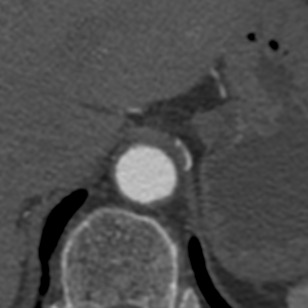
Axial CT angiogram image of the aorta.
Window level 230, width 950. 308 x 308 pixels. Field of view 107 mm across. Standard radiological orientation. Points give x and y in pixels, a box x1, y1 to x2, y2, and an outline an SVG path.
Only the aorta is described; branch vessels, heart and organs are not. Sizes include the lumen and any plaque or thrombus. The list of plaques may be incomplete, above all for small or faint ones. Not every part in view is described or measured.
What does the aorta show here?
Aorta outline M134 146L156 148L172 162L176 183L162 199L141 203L121 191L115 177V165Z: no aneurysm, dissection or stenosis, diameter about 21 mm.